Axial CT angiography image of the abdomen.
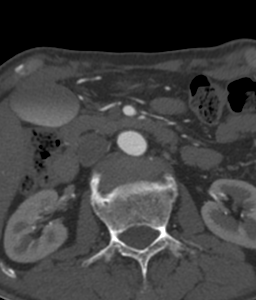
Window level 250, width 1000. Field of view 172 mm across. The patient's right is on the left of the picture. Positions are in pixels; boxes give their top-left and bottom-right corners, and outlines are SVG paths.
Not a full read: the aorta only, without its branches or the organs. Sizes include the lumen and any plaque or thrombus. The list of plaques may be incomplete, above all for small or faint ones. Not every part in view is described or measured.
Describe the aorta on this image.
[{"segment": "abdominal aorta", "location": "x1=117 y1=131 x2=146 y2=155", "finding": "single lumen, without aneurysm or stenosis", "size": "about 16 mm wide, cut at a slant"}]